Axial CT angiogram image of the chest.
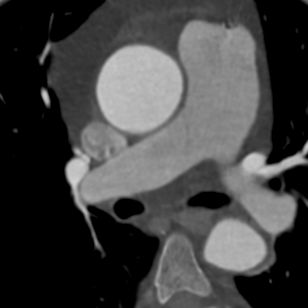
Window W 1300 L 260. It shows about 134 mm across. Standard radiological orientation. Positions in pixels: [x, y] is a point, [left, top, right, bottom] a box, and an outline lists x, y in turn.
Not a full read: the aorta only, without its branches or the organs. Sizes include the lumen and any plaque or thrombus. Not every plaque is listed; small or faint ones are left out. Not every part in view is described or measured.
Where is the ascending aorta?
[97, 44, 182, 134].
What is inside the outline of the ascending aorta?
Lumen: about 540 HU.
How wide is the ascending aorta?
Diameter about 38 mm.
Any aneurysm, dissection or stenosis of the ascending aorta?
Borderline calibre; not dissected or narrowed.
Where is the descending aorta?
[206, 218, 266, 271].
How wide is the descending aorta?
Measuring 26 by 22 mm.
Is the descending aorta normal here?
Not aneurysmal, dissected or narrowed.
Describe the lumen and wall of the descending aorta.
Lumen: about 500 HU.